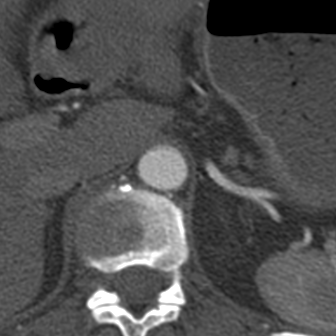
Transverse CT angiography image through the aorta.
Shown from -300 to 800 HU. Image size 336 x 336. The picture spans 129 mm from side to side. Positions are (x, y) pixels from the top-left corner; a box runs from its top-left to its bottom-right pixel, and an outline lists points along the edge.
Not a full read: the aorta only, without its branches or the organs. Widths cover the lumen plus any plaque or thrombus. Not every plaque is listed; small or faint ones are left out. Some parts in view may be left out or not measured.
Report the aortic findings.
Aorta: outline (158, 146) (173, 148) (186, 166) (186, 175) (175, 187) (147, 184) (140, 175) (143, 156)
- finding: no aneurysm, dissection or stenosis
- size: about 17 mm across